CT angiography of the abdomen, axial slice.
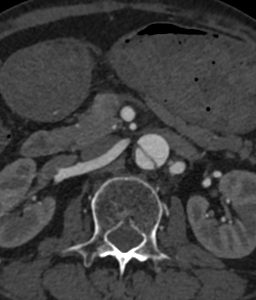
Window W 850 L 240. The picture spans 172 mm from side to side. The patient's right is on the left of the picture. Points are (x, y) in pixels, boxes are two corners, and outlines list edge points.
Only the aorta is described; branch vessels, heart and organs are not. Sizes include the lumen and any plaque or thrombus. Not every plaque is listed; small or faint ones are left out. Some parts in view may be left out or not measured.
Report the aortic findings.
Abdominal aorta: outline (147, 134) (161, 136) (168, 145) (168, 154) (164, 162) (153, 168) (143, 168) (136, 162) (138, 140)
- finding: dissection, with two lumens
- size: about 23 mm across
- true lumen: outline (141, 147) (153, 164) (153, 168) (143, 168) (136, 162) (136, 149), along the right posterior wall
- false lumen: (156, 147), on the left anterior side, near 370 HU